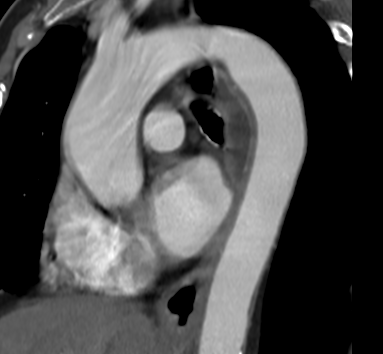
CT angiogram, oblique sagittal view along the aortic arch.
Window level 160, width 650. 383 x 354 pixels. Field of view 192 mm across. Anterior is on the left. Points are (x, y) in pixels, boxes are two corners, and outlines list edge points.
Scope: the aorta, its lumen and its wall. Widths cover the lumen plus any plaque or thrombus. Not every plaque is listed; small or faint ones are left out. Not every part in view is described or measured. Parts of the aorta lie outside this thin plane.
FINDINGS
Aorta from the ascending part to the descending thoracic part outline (179, 28) (227, 28) (254, 37) (282, 63) (301, 112) (301, 157) (273, 252) (261, 268) (241, 353) (200, 353) (213, 280) (258, 144) (253, 105) (226, 61) (201, 55) (149, 95) (135, 124) (138, 172) (85, 182) (63, 154) (68, 117) (97, 53) (113, 40): slightly wide in the ascending part (borderline), with no dissection or stenosis, up to about 35 mm wide on this picture.
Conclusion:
Borderline calibre of the proximal ascending aorta.